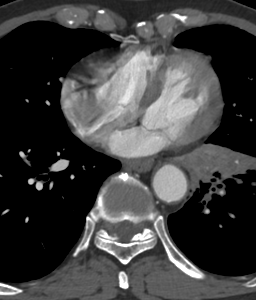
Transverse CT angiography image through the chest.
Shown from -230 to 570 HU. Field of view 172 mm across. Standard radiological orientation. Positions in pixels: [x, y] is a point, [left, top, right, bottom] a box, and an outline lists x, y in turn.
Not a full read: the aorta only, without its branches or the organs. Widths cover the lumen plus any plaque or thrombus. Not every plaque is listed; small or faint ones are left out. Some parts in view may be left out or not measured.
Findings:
Descending aorta [152, 164, 186, 202]: single lumen, without aneurysm or stenosis, measuring 26 by 23 mm.
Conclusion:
No aneurysm, dissection or stenosis here.